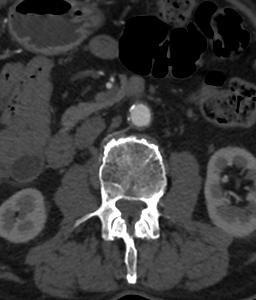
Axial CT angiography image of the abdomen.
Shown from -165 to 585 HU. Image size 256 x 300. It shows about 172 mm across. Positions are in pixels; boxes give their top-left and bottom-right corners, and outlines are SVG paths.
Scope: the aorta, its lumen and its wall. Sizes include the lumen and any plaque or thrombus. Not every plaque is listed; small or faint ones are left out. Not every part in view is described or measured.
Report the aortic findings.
Abdominal aorta x1=129 y1=103 x2=149 y2=125: no aneurysm, dissection or stenosis, 16 x 14 mm. Patent lumen: near 300 HU. Calcified plaque: (x=133, y=107), on the right anterior side.